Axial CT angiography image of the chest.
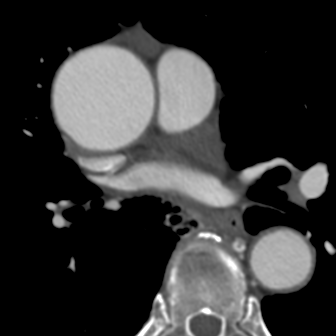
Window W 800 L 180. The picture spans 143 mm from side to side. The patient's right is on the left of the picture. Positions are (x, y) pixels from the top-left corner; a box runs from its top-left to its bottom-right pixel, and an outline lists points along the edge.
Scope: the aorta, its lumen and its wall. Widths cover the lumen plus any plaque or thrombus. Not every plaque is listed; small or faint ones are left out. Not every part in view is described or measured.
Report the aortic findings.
Ascending aorta: (54, 47)-(154, 149)
- finding: mild dilatation
- size: diameter about 44 mm
Descending thoracic aorta: (249, 227)-(314, 291)
- finding: single lumen, without aneurysm or stenosis
- size: diameter about 27 mm